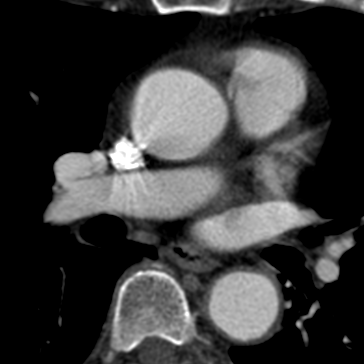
Axial CT angiogram image of the chest.
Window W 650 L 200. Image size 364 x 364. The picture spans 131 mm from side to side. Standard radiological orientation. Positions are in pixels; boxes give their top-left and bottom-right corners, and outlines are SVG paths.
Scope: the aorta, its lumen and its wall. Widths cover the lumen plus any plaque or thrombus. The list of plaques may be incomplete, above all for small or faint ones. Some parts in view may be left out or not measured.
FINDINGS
Ascending aorta x1=131 y1=70 x2=225 y2=158: single lumen, without aneurysm or stenosis, 34 x 31 mm.
Descending aorta x1=206 y1=263 x2=281 y2=344: single lumen, without aneurysm or stenosis, 30 x 27 mm. Contrast-filled lumen: outline M234 273L261 275L275 291L274 319L257 337H233L210 315L213 288L226 275Z. Non-calcified plaque or thrombus: outline M214 324L242 342L225 341L213 330Z, on the right posterior side; outline M235 263L262 267L274 277L278 286L273 287L261 274L249 272L226 274L214 286L210 284L219 271Z, on the anterior side; (x=250, y=341), on the posterior side.
Summary:
No aneurysm, dissection or stenosis here. Atherosclerosis, with non-calcified plaque or thrombus.